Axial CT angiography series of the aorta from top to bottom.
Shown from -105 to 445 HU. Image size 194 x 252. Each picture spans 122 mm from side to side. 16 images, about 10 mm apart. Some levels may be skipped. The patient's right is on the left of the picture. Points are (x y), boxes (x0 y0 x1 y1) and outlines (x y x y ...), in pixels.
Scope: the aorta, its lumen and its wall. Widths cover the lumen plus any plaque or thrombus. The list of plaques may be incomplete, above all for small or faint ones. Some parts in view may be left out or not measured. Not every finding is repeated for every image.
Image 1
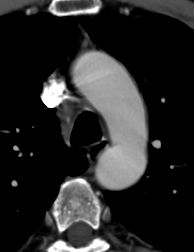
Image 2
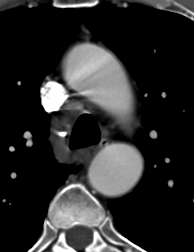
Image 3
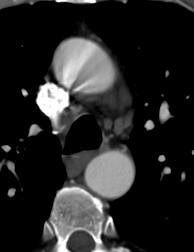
Image 3. Ascending aorta (53 37 114 93): single lumen, without aneurysm or stenosis, about 33 mm wide, cut at a slant. Descending aorta (84 149 134 198): mild dilatation, 34 x 29 mm.
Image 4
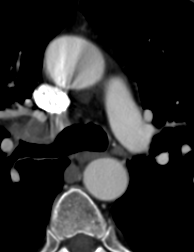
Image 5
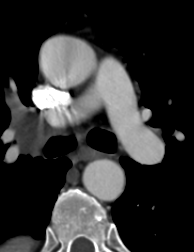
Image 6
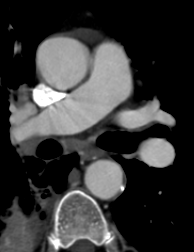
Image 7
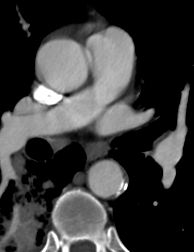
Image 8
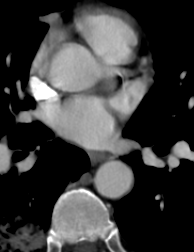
Image 4. Ascending aorta (44 35 104 89): slightly wide (borderline), with no dissection or stenosis, diameter about 36 mm. Descending aorta (83 157 127 200): not aneurysmal, dissected or narrowed, diameter about 28 mm.
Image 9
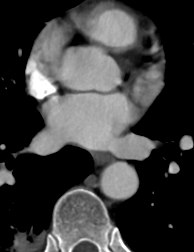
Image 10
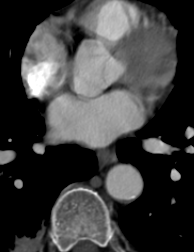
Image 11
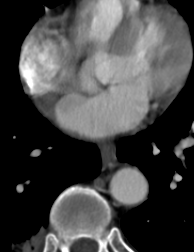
Image 11. Descending aorta (110 168 146 206): no aneurysm, dissection or stenosis, 25 x 23 mm.
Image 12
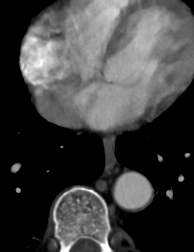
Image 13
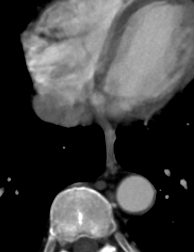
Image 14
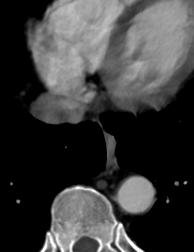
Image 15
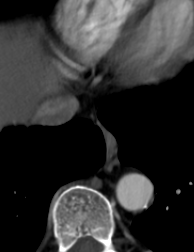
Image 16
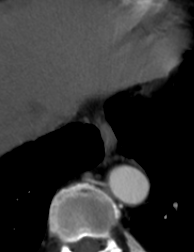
Image 12. Descending aorta (114 172 155 210): not aneurysmal, dissected or narrowed, 26 x 24 mm.
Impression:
Mild dilatation of the descending aorta, seen from images 2 to 3. Borderline calibre of the ascending aorta, seen from images 4 to 5. No dissection or stenosis on these images. Atherosclerosis, with calcified and non-calcified wall material.